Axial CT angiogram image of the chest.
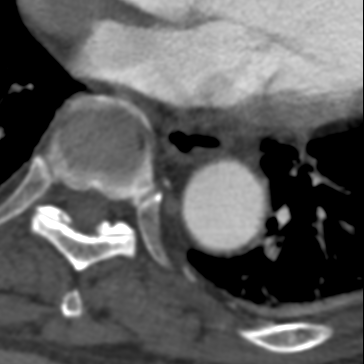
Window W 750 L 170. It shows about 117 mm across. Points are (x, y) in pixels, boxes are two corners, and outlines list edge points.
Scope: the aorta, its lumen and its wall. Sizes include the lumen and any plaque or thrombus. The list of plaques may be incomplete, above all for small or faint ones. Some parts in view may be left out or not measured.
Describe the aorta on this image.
Descending thoracic aorta: (186, 163)-(261, 247)
- finding: no aneurysm, dissection or stenosis
- size: 28 x 24 mm
- contrast-filled lumen: about 330 HU